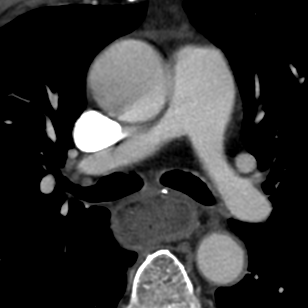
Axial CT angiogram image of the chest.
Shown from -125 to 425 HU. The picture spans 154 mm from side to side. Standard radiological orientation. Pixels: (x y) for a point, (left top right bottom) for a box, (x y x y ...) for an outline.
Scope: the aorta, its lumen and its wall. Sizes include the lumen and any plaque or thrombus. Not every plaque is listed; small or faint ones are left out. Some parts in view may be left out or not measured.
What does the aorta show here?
Ascending aorta (89 40 168 122): wider than usual, 42 x 39 mm.
Descending thoracic aorta (197 233 243 283): single lumen, without aneurysm or stenosis, 26 x 24 mm.